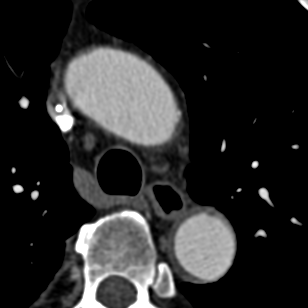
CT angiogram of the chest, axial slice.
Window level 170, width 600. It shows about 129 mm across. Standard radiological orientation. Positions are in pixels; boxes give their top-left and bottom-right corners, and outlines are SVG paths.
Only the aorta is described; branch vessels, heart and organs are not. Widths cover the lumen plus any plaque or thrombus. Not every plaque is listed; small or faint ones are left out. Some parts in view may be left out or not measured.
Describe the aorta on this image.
Ascending aorta x1=66 y1=49 x2=177 y2=144: not aneurysmal, dissected or narrowed, about 32 mm wide, cut at a slant. Lumen: about 280 HU.
Descending aorta x1=167 y1=216 x2=233 y2=280: no aneurysm, dissection or stenosis, about 28 mm across. Non-calcified wall material: outline M174 230L176 256L182 266L197 277L195 280L182 277L167 256V240Z, along the right posterior wall.